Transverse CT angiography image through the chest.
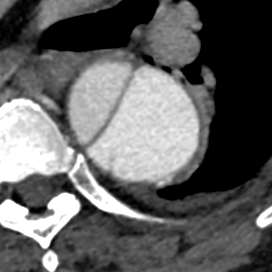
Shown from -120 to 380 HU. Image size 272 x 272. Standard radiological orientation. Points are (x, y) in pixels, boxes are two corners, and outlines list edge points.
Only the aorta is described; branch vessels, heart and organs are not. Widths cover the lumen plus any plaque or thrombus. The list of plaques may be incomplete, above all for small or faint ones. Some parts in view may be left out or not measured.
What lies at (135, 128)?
False lumen of the descending thoracic aorta.
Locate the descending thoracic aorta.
(68, 62)-(207, 187).
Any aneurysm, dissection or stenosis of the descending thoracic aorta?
Dissection.
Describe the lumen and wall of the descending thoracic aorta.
True lumen: outline (103, 62) (142, 62) (143, 67) (83, 139) (78, 140) (68, 118) (70, 90) (92, 66), along the right anterior wall. False lumen: (135, 128), near 300 HU. Non-calcified wall material: (202, 130), on the left side.